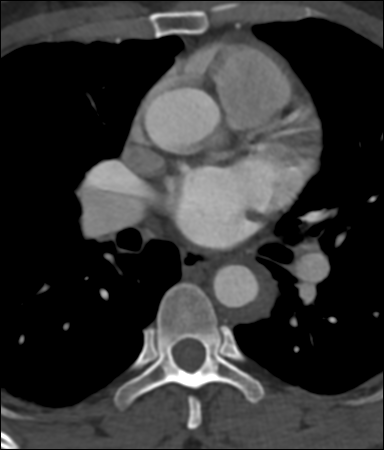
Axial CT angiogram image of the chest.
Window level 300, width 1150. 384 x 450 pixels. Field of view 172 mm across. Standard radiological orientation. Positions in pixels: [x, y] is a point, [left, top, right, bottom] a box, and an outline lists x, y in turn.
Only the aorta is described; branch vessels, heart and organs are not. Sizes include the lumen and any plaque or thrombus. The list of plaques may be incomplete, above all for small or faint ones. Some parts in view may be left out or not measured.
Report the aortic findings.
Descending aorta [212, 260, 272, 320]: non-enhancing thickening of the wall, about 28 mm across. Lumen: outline [226, 266, 244, 266, 252, 273, 258, 286, 253, 300, 241, 306, 226, 306, 216, 297, 213, 282, 216, 273], on the right anterior side, 50% of the cross-section. Wall thickening: [255, 308], along the left posterior wall.